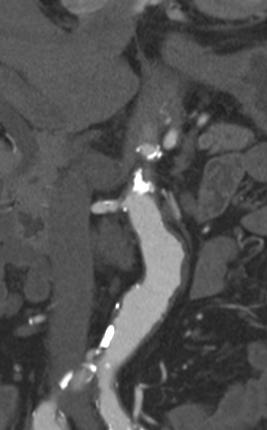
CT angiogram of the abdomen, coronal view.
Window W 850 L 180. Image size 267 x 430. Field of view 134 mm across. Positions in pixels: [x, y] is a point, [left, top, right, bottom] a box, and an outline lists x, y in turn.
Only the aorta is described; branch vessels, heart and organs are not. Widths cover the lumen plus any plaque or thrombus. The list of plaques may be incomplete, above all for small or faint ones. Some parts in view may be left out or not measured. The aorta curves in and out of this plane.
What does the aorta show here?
Abdominal aorta outline [155, 111, 164, 112, 166, 130, 176, 135, 152, 169, 153, 198, 167, 230, 185, 244, 187, 281, 159, 327, 113, 372, 117, 385, 74, 385, 67, 375, 101, 358, 96, 354, 116, 304, 144, 277, 142, 247, 119, 204, 142, 161, 134, 150, 165, 134, 138, 132]: no aneurysm, dissection or stenosis, greatest width here about 22 mm. Contrast-filled lumen: outline [130, 191, 152, 198, 161, 216, 161, 224, 181, 242, 183, 256, 179, 284, 167, 298, 166, 309, 159, 319, 113, 369, 112, 382, 100, 385, 94, 365, 105, 354, 114, 334, 112, 325, 125, 295, 134, 286, 138, 288, 147, 274, 139, 235, 129, 210, 119, 205], about 320 HU. Non-calcified wall material: [148, 171]; [157, 126]; [184, 273]. Calcified plaque: [93, 368]; [110, 330]; [117, 305]; [137, 184]; [137, 287]; [154, 154].